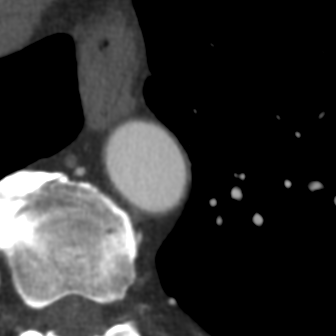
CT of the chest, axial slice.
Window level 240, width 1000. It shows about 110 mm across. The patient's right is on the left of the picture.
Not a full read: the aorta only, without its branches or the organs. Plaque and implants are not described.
The image passes through the descending aorta.
Arterial phase. Attenuation in the aorta is near 410 HU.